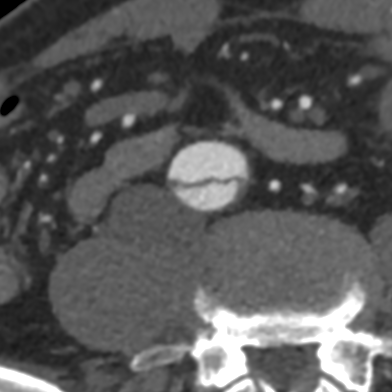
Transverse CT angiography image through the abdomen.
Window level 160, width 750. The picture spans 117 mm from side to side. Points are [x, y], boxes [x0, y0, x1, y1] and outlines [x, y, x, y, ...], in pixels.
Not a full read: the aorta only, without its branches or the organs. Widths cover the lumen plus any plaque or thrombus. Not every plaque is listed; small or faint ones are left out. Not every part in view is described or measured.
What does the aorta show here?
Abdominal aorta: [172, 144, 243, 208]
- finding: dissection, with two lumens
- size: 21 x 19 mm
- true lumen: [212, 196], along the posterior wall, near 340 HU
- false lumen: [206, 161], on the anterior side, about 350 HU